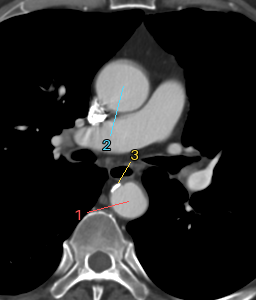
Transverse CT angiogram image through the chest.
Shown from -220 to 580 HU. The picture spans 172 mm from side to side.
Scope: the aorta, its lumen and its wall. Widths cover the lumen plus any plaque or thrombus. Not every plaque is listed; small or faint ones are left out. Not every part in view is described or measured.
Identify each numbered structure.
1. Patent lumen of the descending aorta.
2. Patent lumen of the proximal ascending aorta.
3. Wall calcification in the descending aorta.
No aneurysm, dissection or stenosis here. Atherosclerosis, with calcified plaque.